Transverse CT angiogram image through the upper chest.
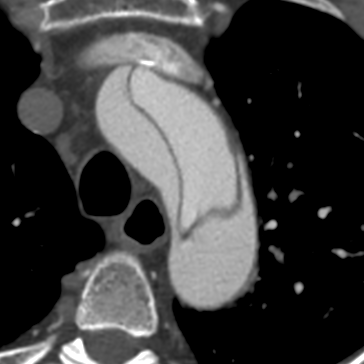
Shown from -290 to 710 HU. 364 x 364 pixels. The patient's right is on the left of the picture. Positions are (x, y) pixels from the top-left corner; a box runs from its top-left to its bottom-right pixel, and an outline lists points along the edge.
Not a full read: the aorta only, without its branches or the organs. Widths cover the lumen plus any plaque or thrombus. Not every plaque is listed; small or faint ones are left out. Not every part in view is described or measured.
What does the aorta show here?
Aortic arch outline (141, 64) (150, 66) (161, 79) (182, 86) (204, 102) (218, 118) (229, 147) (238, 153) (245, 167) (256, 225) (254, 261) (245, 287) (218, 306) (195, 306) (176, 292) (168, 268) (172, 227) (161, 192) (121, 154) (98, 125) (96, 102) (105, 80) (121, 66): dissected, with a true and a false lumen. True lumen: outline (140, 65) (148, 66) (166, 82) (193, 93) (218, 118) (229, 149) (238, 158) (236, 203) (224, 215) (206, 215) (192, 203) (188, 161) (181, 147) (183, 140) (176, 139) (145, 111) (138, 97) (145, 91) (137, 91) (132, 78). False lumen: outline (121, 82) (140, 100) (133, 107) (180, 145) (195, 210) (229, 215) (241, 201) (241, 175) (247, 176) (254, 261) (245, 287) (218, 306) (195, 306) (176, 292) (168, 264) (172, 227) (161, 192) (98, 125) (98, 93), near 390 HU.